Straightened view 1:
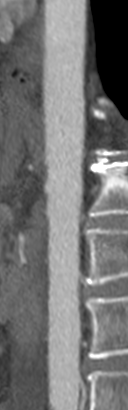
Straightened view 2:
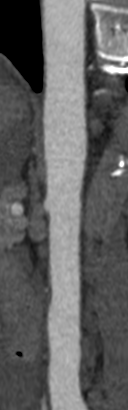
Straightened (curved planar) CT angiogram reformats of the aorta in two planes at right angles.
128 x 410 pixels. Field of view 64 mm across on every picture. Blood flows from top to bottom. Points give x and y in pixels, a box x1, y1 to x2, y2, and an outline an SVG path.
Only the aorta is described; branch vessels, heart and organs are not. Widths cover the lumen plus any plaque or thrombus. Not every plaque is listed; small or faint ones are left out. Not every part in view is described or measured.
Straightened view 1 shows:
Aorta from the descending thoracic part to the abdominal part x1=44 y1=0 x2=85 y2=409: normal, up to about 20 mm wide on this picture.
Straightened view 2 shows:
Aorta from the descending thoracic part to the abdominal part x1=43 y1=0 x2=85 y2=409: normal, greatest width here about 20 mm.
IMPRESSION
Normal aorta here.